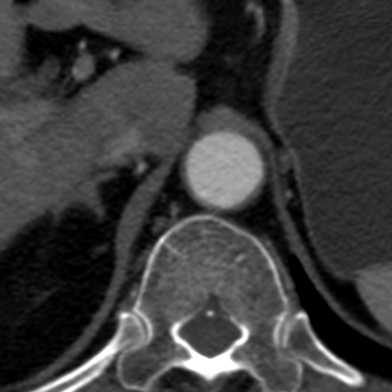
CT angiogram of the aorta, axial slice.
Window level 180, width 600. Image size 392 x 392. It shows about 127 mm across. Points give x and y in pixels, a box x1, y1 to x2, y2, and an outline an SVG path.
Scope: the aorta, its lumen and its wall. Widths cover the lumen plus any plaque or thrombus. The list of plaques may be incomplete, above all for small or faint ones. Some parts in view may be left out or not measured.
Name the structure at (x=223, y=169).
Lumen of the aorta.
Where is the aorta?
x1=188 y1=134 x2=261 y2=205.
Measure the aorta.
Diameter about 24 mm.
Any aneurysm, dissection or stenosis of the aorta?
Not aneurysmal, dissected or narrowed.
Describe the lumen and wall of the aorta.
Lumen: near 260 HU.